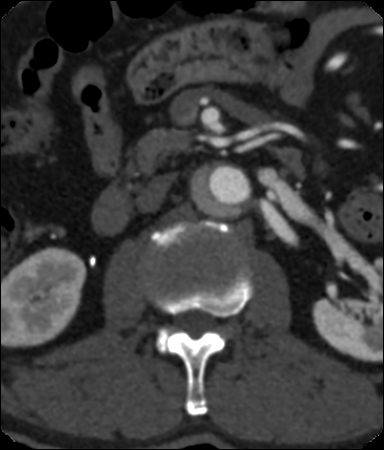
CT angiography of the abdomen, axial slice.
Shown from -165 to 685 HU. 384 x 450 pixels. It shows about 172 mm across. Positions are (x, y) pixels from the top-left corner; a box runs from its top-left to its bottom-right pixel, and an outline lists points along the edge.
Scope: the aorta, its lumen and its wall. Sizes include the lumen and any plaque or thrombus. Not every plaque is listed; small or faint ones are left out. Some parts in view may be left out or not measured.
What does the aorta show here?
[{"segment": "abdominal aorta", "location": "(189, 162)-(249, 221)", "finding": "dissection, with two lumens", "size": "measuring 29 by 26 mm", "true lumen": "(229, 185), on the left anterior side", "false lumen": "(201, 204), along the right posterior wall, near 180 HU", "non-calcified wall material": "(244, 207), on the left posterior side"}]